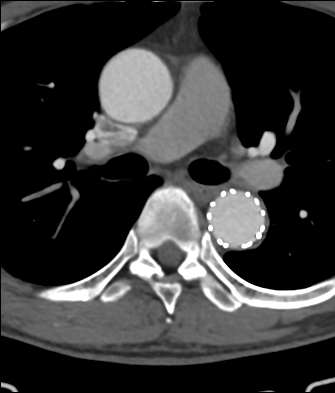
Axial CT angiogram image of the chest.
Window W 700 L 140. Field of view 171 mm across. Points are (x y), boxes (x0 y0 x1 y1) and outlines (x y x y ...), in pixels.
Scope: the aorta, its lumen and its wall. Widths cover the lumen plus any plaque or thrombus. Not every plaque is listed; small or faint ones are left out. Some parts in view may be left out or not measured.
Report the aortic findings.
Ascending aorta: (101 50 171 122)
- finding: borderline calibre; not dissected or narrowed
- size: measuring 38 by 36 mm
Descending thoracic aorta: (212 193 262 245)
- finding: single lumen, without aneurysm or stenosis
- size: about 27 mm across
- patent lumen: near 290 HU
Bright stent struts ring the lumen.